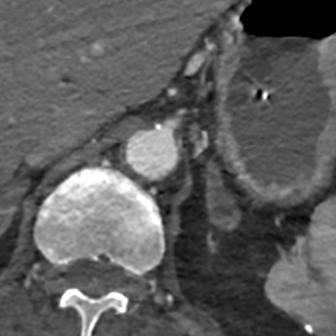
Transverse CT angiogram image through the aorta.
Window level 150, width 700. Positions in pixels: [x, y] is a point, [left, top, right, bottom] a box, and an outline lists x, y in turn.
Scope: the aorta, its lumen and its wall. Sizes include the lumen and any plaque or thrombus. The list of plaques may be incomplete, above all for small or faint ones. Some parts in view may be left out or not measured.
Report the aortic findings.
Aorta [127, 125, 177, 176]: single lumen, without aneurysm or stenosis. Calcified plaque: [158, 127], along the anterior wall.